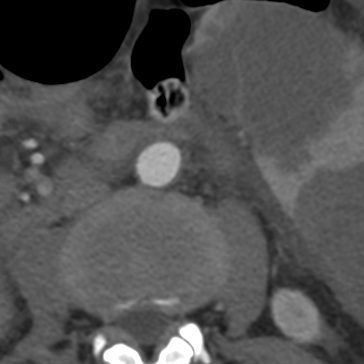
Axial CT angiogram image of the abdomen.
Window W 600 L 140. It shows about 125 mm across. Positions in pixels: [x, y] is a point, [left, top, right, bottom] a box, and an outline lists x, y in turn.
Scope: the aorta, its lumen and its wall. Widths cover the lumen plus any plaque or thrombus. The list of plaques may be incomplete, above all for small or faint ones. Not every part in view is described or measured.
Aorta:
Abdominal aorta [138, 142, 180, 184]: single lumen, without aneurysm or stenosis, measuring 16 by 14 mm.
Summary:
No aneurysm, dissection or stenosis here.